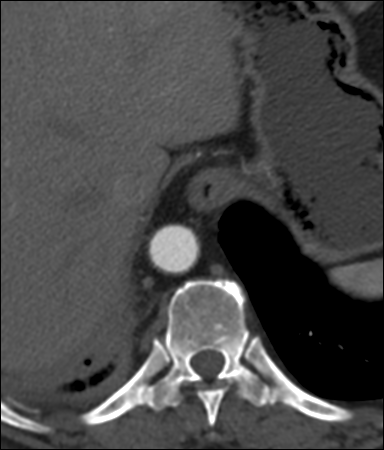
CT angiogram of the aorta, axial slice.
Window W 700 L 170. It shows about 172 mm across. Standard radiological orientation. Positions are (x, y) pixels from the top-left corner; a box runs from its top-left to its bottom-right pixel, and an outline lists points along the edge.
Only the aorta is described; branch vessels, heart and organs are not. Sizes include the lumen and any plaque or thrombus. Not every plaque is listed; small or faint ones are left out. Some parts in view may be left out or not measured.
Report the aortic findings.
Aorta outline (171, 227) (188, 231) (194, 240) (194, 258) (182, 269) (165, 269) (153, 257) (153, 240) (163, 230): single lumen, without aneurysm or stenosis, about 20 mm across.